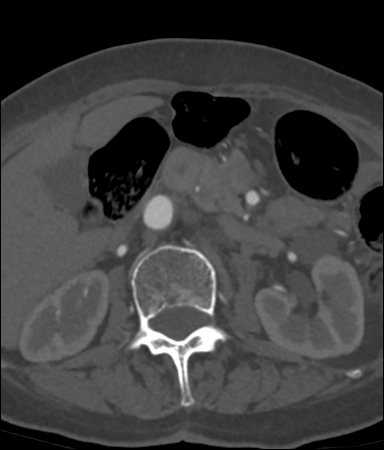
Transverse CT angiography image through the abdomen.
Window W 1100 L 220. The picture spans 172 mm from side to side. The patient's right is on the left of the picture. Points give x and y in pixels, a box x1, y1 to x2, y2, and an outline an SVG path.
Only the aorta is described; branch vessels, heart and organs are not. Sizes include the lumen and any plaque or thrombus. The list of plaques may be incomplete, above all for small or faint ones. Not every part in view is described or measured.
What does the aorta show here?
Abdominal aorta: x1=146 y1=198 x2=170 y2=227
- finding: no aneurysm, dissection or stenosis
- size: measuring 14 by 11 mm
- lumen: near 410 HU